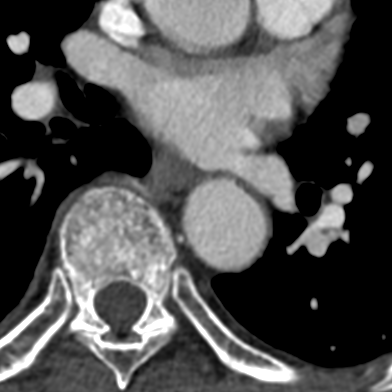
Axial CT angiogram image of the chest.
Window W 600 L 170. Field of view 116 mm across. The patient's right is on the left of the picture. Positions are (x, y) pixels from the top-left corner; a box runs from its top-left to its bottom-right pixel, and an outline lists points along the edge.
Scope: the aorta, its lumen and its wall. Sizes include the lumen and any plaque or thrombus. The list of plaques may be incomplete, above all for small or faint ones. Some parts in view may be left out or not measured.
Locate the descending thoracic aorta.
(185, 182)-(265, 267).
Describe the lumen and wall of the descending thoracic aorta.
Patent lumen: near 270 HU.
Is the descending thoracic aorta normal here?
No aneurysm, dissection or stenosis.
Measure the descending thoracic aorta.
26 x 23 mm.